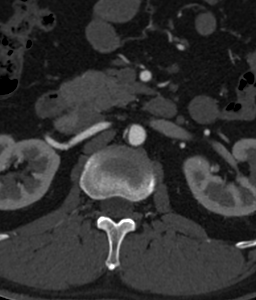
Transverse CT angiography image through the abdomen.
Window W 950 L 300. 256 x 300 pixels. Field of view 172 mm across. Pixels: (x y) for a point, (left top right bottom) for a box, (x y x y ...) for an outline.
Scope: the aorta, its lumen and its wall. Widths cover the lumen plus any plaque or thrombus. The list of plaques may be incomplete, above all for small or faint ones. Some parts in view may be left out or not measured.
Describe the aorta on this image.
Abdominal aorta outline (129 123 139 124 145 132 144 140 137 145 127 143 123 137 123 130): no aneurysm, dissection or stenosis, 16 x 15 mm. Lumen: outline (134 124 141 126 145 132 144 140 137 145 131 144 128 138 130 127).